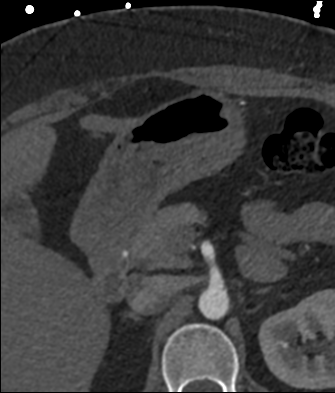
CT angiogram of the aorta, axial slice.
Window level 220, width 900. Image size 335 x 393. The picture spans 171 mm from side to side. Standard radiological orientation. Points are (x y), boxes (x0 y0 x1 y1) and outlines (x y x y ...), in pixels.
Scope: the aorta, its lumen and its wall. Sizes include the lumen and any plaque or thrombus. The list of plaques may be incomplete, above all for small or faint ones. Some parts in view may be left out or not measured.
Findings:
Aorta outline (212 282 221 282 226 290 227 309 219 317 207 317 199 307 202 293): unremarkable, short axis about 15 mm (oblique cut). Contrast-filled lumen: about 360 HU.
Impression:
Normal aorta here.